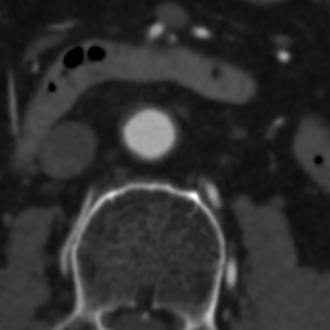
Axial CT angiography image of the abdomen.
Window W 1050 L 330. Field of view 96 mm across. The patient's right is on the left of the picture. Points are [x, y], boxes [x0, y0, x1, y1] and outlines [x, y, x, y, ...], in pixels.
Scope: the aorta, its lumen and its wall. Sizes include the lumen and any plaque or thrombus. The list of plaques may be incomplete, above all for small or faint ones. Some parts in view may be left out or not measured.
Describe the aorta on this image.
[{"segment": "abdominal aorta", "location": "[124, 110, 174, 157]", "finding": "no aneurysm, dissection or stenosis", "size": "diameter about 15 mm", "lumen": "near 480 HU"}]